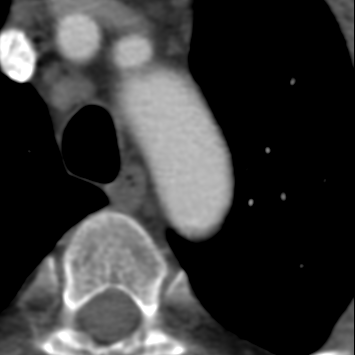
CT angiogram of the upper chest, axial slice.
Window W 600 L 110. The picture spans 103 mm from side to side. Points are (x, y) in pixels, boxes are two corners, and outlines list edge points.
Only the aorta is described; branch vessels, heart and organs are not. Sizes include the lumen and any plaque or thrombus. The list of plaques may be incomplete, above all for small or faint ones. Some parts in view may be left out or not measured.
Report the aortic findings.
Aortic arch (130, 77)-(225, 227): no aneurysm, dissection or stenosis, cut lengthwise, about 20 mm wide.